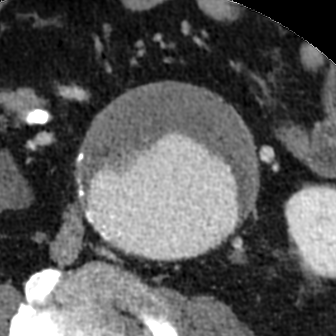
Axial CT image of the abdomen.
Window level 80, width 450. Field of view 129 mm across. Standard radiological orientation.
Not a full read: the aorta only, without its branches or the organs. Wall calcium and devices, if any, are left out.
In view: abdominal aorta.
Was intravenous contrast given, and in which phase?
Venous phase. Attenuation in the aorta is near 170 HU.